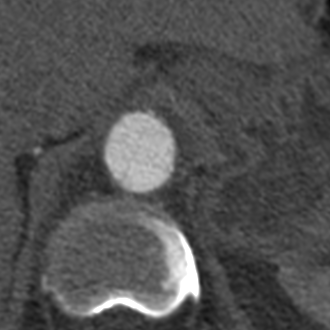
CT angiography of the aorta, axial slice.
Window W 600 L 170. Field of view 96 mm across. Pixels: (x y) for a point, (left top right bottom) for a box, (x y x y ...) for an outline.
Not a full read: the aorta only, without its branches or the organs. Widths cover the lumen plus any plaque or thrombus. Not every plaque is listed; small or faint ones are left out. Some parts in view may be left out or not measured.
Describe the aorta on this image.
Aorta (101 112 173 192): no aneurysm, dissection or stenosis, about 23 mm across. Patent lumen: near 290 HU.